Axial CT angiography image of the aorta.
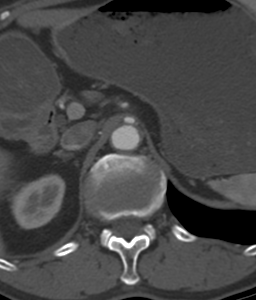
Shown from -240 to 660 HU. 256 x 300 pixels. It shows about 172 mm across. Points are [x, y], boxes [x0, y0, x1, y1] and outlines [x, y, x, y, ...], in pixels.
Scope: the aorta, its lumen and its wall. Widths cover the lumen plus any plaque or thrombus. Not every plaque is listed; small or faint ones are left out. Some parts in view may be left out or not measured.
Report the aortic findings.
Aorta: [112, 124, 140, 149]
- finding: not aneurysmal, dissected or narrowed
- size: 20 x 17 mm